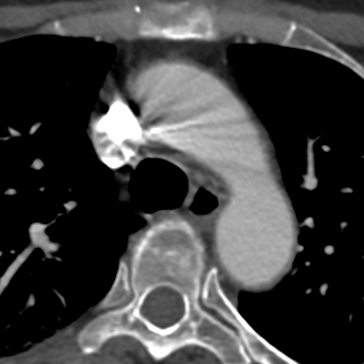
Transverse CT angiography image through the upper chest.
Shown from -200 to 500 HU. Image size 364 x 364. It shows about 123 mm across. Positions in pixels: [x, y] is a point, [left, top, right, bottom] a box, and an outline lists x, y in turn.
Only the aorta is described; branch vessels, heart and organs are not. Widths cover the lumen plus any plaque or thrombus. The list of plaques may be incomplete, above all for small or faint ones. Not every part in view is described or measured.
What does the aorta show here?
Aortic arch: outline [162, 63, 183, 63, 211, 75, 240, 104, 266, 148, 268, 174, 288, 207, 294, 231, 290, 256, 269, 281, 245, 285, 221, 261, 217, 221, 231, 201, 227, 181, 202, 160, 151, 135, 155, 117, 143, 109, 137, 80]
- finding: not aneurysmal, dissected or narrowed
- size: cut lengthwise, about 26 mm wide